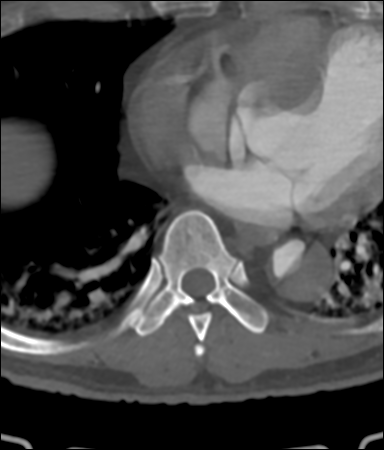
CT angiography of the chest, axial slice.
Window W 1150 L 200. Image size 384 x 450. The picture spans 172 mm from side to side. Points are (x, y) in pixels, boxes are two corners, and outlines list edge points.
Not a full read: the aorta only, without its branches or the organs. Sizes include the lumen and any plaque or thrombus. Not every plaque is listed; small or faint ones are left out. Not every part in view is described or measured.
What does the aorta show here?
Descending thoracic aorta (272, 237)-(332, 297): dissected, with a true and a false lumen, 28 x 27 mm. True lumen: outline (294, 237) (309, 237) (310, 241) (278, 286) (272, 275) (273, 254) (280, 245), on the right anterior side, near 440 HU. False lumen: outline (312, 240) (317, 240) (329, 252) (332, 275) (329, 282) (314, 296) (290, 296) (281, 286), along the left posterior wall, about 70 HU.